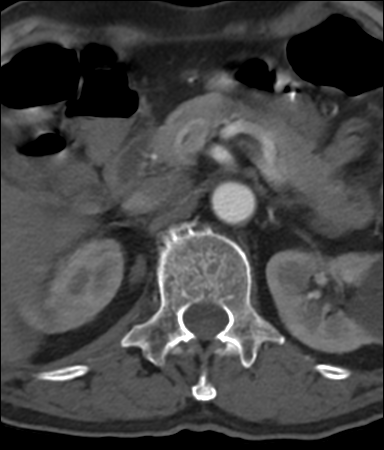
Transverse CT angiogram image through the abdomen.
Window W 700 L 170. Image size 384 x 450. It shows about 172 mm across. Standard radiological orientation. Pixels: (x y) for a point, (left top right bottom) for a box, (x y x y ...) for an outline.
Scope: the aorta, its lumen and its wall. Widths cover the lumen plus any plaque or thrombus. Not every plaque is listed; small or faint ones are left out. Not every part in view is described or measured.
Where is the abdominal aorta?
(213 183 258 224).
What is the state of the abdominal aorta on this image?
Not aneurysmal, dissected or narrowed.
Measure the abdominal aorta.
Measuring 22 by 18 mm.
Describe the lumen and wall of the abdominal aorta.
Lumen: about 310 HU. Non-calcified plaque or thrombus: outline (254 200 258 201 257 215 250 222 241 224 241 221 252 212), on the left posterior side.